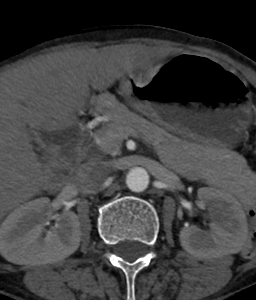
Transverse CT angiography image through the abdomen.
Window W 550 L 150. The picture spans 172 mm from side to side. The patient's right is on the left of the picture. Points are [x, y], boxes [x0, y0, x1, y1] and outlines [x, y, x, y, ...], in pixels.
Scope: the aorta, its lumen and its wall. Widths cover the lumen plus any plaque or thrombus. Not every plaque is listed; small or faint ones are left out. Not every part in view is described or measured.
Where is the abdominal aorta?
[127, 169, 147, 190].
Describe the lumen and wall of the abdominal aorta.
Contrast-filled lumen: about 240 HU.
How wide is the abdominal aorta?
Diameter about 15 mm.
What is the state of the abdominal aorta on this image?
Single lumen, without aneurysm or stenosis.